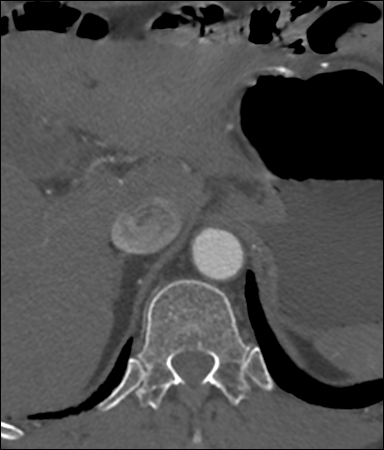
CT angiogram of the aorta, axial slice.
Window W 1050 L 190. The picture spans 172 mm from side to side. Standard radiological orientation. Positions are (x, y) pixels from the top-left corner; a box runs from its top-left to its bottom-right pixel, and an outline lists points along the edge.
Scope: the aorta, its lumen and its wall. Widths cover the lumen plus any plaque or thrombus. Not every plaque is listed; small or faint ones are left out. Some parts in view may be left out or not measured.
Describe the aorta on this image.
Aorta (194, 230)-(240, 278): unremarkable, about 22 mm across.